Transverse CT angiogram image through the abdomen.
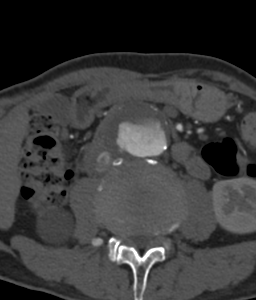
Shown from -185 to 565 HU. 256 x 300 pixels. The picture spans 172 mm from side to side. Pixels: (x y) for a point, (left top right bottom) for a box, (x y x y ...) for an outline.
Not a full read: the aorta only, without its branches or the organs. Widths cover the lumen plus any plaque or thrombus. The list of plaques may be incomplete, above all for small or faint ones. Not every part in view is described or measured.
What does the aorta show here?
[{"segment": "abdominal aorta", "location": "outline (130 103 152 104 163 113 166 119 169 135 165 141 165 148 152 159 148 159 144 156 124 158 117 155 109 145 109 120 120 107)", "finding": "aneurysmal", "size": "diameter about 40 mm", "patent lumen": "outline (123 123 148 127 154 130 157 125 163 132 165 139 165 145 162 147 163 150 155 155 138 156 122 148 117 142 117 139 119 137 120 125), on the posterior side", "non-calcified plaque or thrombus": "outline (130 103 149 103 152 105 151 108 153 111 159 109 166 119 167 128 163 131 161 130 158 123 156 123 153 128 127 122 121 123 119 125 116 142 126 151 124 158 117 155 109 145 108 123 111 116 120 107), along the right anterior wall, about 40 HU"}]